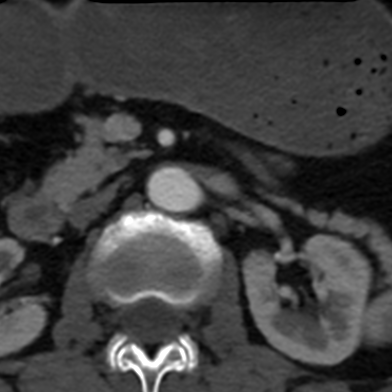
CT angiogram of the abdomen, axial slice.
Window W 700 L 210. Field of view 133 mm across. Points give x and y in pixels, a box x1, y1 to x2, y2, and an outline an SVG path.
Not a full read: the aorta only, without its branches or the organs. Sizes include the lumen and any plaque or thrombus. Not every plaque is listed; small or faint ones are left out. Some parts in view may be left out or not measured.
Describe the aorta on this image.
Abdominal aorta x1=149 y1=167 x2=199 y2=211: not aneurysmal, dissected or narrowed, 18 x 15 mm. Contrast-filled lumen: near 310 HU.